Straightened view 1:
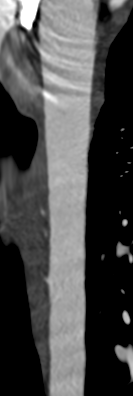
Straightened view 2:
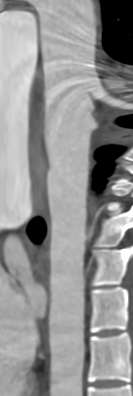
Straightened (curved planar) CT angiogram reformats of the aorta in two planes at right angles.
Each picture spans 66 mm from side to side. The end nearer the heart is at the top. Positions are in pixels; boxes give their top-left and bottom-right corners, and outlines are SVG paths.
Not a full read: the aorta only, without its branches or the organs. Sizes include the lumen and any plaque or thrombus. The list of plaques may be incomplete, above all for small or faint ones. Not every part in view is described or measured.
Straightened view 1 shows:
Aorta from the ascending part to the descending thoracic part: x1=36 y1=0 x2=96 y2=395
- finding: unremarkable
- size: greatest width here about 28 mm
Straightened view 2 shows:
Aorta from the ascending part to the descending thoracic part: outline M26 0L92 2L96 73L105 94L116 99L112 105L99 98L92 100L91 115L96 125L89 135L85 189L81 395L50 394L51 215L47 190L50 161L44 135L45 81L40 20L37 10Z
- finding: unremarkable
- size: greatest width here about 28 mm
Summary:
Normal aorta here.